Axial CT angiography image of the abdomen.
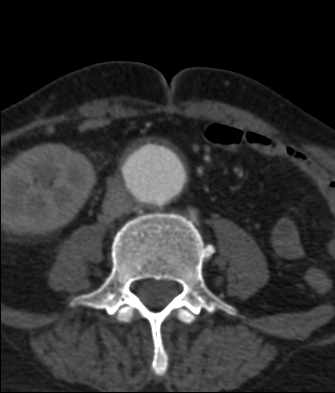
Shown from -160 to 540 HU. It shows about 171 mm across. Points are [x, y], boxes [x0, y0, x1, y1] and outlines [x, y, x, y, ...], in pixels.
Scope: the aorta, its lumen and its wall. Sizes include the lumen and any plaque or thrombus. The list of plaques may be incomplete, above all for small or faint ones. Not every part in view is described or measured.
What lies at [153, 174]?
Contrast-filled lumen of the abdominal aorta.
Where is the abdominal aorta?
[122, 139, 186, 205].
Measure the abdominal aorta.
34 x 33 mm.
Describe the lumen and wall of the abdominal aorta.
Contrast-filled lumen: about 280 HU. Non-calcified wall material: [159, 142], along the anterior wall, about 50 HU.
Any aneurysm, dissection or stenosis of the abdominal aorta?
Aneurysmal.